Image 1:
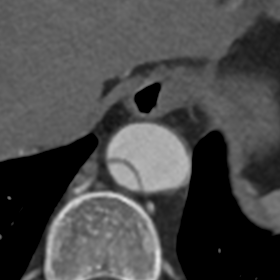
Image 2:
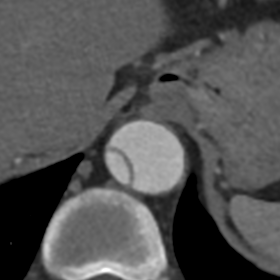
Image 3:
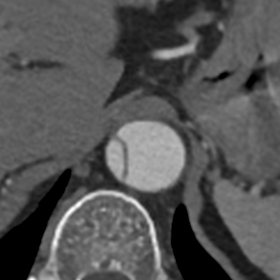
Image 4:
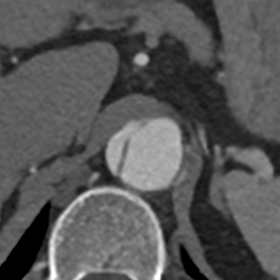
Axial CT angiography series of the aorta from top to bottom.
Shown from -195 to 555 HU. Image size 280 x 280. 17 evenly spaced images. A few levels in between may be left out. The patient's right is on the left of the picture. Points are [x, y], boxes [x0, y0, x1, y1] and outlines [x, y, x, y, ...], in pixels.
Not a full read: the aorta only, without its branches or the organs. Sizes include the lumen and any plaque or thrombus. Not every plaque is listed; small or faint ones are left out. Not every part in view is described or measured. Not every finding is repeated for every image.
Image 2. Aorta [106, 119, 185, 194]: dissection, with two lumens. True lumen: [118, 166], along the right wall. False lumen: [155, 157], about 290 HU.
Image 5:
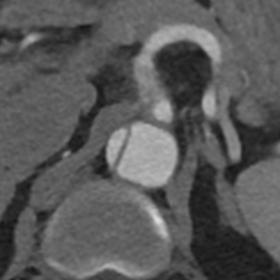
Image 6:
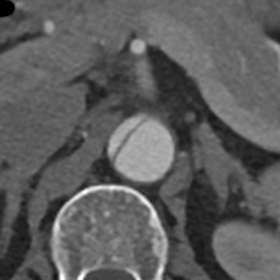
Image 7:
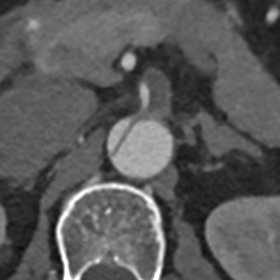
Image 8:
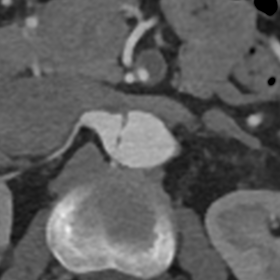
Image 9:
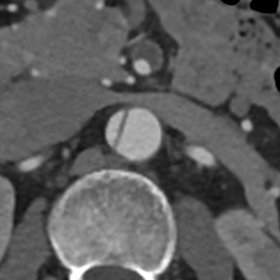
Image 5. Aorta [106, 101, 178, 190]: dissection. True lumen: [118, 139], on the right side. False lumen: [148, 160], near 300 HU.
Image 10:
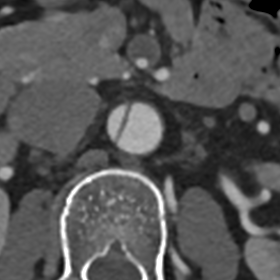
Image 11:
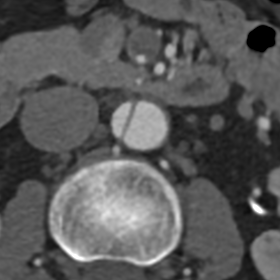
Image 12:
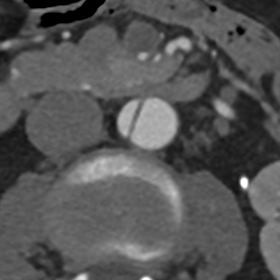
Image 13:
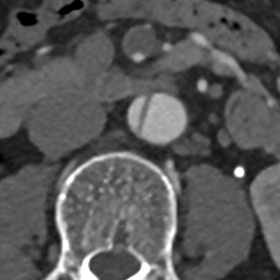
Image 11. Abdominal aorta [110, 99, 169, 150]: dissected, with a true and a false lumen. True lumen: [120, 121], along the right wall. False lumen: [148, 127], near 310 HU.
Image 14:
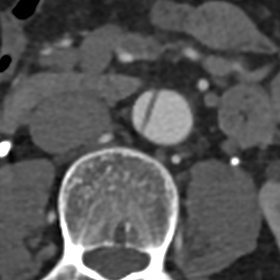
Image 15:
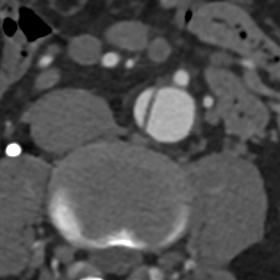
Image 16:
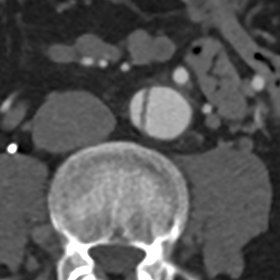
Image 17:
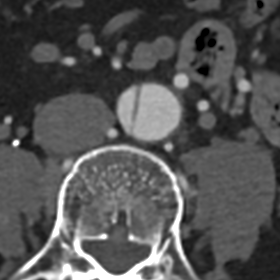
Image 15. Abdominal aorta [133, 83, 190, 141]: dissection, with two lumens. True lumen: [136, 107], on the right side. False lumen: [167, 119], near 310 HU.
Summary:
Dissection of the aorta, seen from images 1 to 17, widest on image 4.